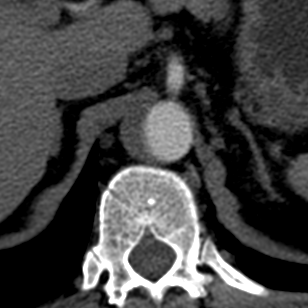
Transverse CT angiography image through the aorta.
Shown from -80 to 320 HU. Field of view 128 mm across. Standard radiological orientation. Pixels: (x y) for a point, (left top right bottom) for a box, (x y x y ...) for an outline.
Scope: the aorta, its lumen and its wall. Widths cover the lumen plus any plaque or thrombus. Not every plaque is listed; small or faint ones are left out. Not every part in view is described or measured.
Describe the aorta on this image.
Aorta: (122 103 192 159)
- finding: dissected segment
- size: 30 x 24 mm
- true lumen: outline (156 103 177 103 192 123 192 142 177 159 159 159 148 146 145 119 148 108), on the left side
- non-calcified plaque or thrombus: outline (141 107 147 107 142 128 147 139 145 142 154 159 142 159 132 154 122 139 122 126 127 116), along the right wall